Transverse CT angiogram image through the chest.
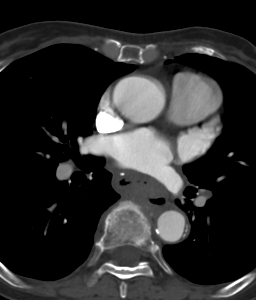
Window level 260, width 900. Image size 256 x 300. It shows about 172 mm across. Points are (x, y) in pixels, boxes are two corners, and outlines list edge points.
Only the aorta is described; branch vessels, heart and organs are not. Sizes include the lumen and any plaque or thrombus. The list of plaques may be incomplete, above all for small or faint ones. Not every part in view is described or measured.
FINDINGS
Proximal ascending aorta outline (128, 77) (144, 78) (153, 82) (163, 91) (163, 106) (151, 119) (146, 121) (133, 120) (126, 116) (113, 102) (115, 87) (121, 80): no aneurysm, dissection or stenosis, diameter about 32 mm.
Descending thoracic aorta outline (168, 209) (174, 209) (181, 212) (188, 223) (188, 229) (185, 236) (174, 243) (168, 243) (161, 240) (154, 230) (154, 223) (157, 216): single lumen, without aneurysm or stenosis, diameter about 23 mm. Patent lumen: outline (170, 211) (178, 213) (183, 218) (182, 232) (175, 240) (164, 239) (159, 234) (158, 230) (159, 218) (164, 213), near 420 HU. Wall calcification: (157, 231), on the right side.
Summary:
No aneurysm, dissection or stenosis here. Atherosclerosis, with aortic wall calcification.